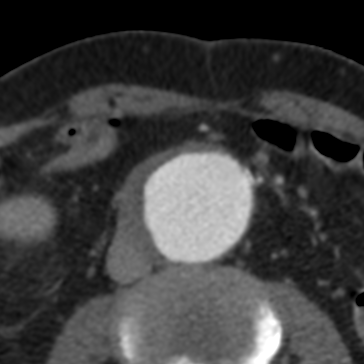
Transverse CT angiography image through the abdomen.
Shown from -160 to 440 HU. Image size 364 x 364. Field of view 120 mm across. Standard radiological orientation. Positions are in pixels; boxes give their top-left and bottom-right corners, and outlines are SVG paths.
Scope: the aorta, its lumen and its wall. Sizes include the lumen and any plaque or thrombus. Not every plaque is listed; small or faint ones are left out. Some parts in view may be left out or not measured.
Findings:
Abdominal aorta x1=130 y1=153 x2=254 y2=262: aneurysmal dilatation, about 39 mm across. Non-calcified plaque or thrombus: (x=137, y=208), along the right wall.
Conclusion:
Aneurysm of the abdominal aorta. Non-calcified plaque or thrombus.